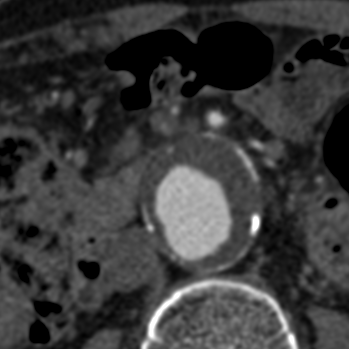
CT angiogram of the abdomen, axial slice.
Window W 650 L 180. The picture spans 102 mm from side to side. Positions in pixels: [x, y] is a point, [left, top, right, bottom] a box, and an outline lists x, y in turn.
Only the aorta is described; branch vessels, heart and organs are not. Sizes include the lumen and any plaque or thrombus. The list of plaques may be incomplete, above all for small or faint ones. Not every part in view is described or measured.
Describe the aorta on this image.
Abdominal aorta: outline [192, 134, 215, 136, 238, 145, 251, 158, 257, 173, 260, 226, 251, 245, 234, 262, 206, 271, 170, 262, 150, 240, 139, 208, 139, 187, 148, 162, 167, 143]
- finding: aneurysm
- size: diameter about 38 mm
- patent lumen: outline [179, 166, 218, 185, 230, 220, 228, 235, 211, 252, 193, 259, 173, 249, 166, 226, 157, 215, 157, 190], near 290 HU
- non-calcified plaque or thrombus: [210, 157]
- wall calcification: [255, 223], along the left wall